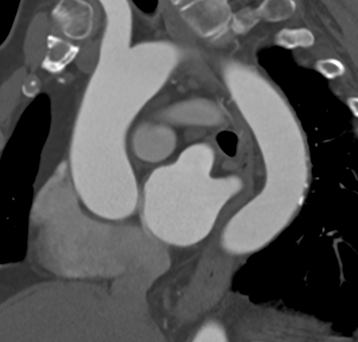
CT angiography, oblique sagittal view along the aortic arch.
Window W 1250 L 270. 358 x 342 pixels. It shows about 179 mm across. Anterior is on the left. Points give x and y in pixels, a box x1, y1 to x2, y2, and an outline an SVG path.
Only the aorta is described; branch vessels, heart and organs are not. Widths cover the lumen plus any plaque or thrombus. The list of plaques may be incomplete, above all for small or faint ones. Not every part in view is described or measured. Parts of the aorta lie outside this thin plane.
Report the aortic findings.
Aorta from the ascending part to the arch: outline M140 43H166L174 47L179 54L164 81L141 105L124 130V153L131 168L136 196H82L74 182L71 149L74 130L87 87L100 59L120 48H126L127 45L135 47Z
- finding: not aneurysmal, dissected or narrowed
- size: greatest width here about 30 mm
Descending aorta: outline M230 65L255 73L283 101L299 131L307 168V185L300 194L303 197L300 205L265 242L244 252H235L225 246V231L239 211L262 193L268 171L258 139L225 78V69Z
- finding: no aneurysm, dissection or stenosis
- size: up to about 21 mm wide on this picture
- calcified plaque: (x=300, y=200)